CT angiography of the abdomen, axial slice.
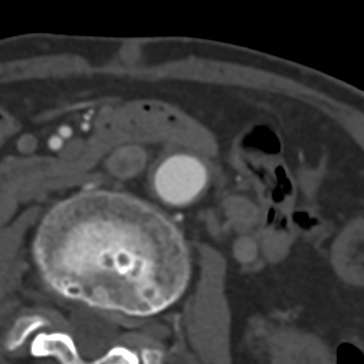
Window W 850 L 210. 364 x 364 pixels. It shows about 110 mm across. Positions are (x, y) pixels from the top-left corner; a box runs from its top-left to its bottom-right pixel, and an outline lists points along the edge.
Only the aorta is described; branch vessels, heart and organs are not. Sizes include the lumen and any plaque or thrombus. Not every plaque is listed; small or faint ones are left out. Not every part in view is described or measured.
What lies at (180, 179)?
Lumen of the abdominal aorta.
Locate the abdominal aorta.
Outline (173, 157) (196, 159) (205, 171) (202, 186) (182, 202) (171, 202) (157, 190) (157, 172).
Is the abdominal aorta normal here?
Not aneurysmal, dissected or narrowed.
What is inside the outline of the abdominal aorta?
Lumen: near 370 HU.
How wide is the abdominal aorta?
16 x 13 mm.